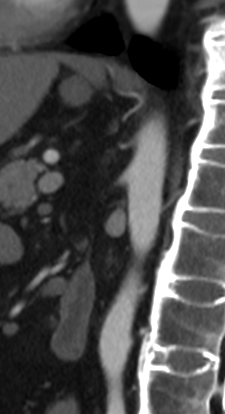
Sagittal CT angiography reformat of the abdominal aorta.
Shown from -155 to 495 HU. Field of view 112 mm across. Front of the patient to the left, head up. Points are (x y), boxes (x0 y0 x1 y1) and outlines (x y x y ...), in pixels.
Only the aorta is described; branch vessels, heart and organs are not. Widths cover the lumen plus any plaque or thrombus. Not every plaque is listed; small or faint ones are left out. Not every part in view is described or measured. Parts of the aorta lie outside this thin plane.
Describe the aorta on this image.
Descending aorta: outline (129 0 166 0 161 14 149 27 142 27 136 21)
- finding: unremarkable
- size: cut off-center by this plane
Abdominal aorta: outline (149 127 155 127 157 136 161 137 163 163 158 189 156 225 147 246 140 249 134 241 130 221 131 183 127 173 139 154 142 135)
- finding: unremarkable
- size: up to about 16 mm wide on this picture
Abdominal aorta: outline (127 288 135 288 127 331 129 344 117 376 111 377 102 357 103 330 108 316)
- finding: unremarkable
- size: up to about 13 mm wide on this picture